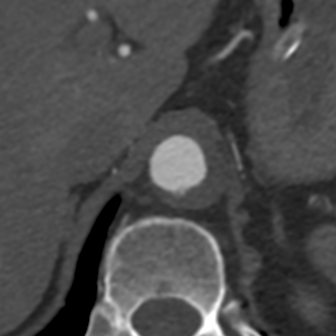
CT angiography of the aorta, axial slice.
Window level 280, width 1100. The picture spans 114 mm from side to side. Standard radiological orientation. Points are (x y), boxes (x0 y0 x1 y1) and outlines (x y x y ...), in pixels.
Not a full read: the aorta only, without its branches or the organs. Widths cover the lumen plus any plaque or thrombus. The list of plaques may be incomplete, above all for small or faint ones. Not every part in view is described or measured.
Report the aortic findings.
Aorta: (149 135 225 207)
- finding: dissection, with two lumens
- size: 27 x 25 mm
- true lumen: outline (171 135 194 139 204 153 205 177 183 193 165 191 151 180 149 174 153 149), on the right anterior side, near 460 HU
- false lumen: outline (198 137 211 141 219 149 225 162 225 179 211 201 197 207 182 207 168 201 163 193 181 196 203 182 206 160), along the left posterior wall, near 40 HU